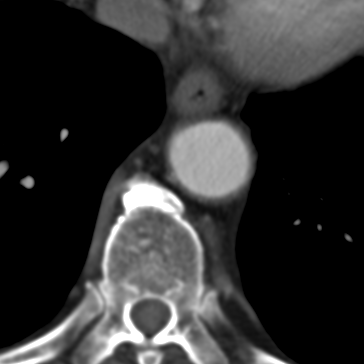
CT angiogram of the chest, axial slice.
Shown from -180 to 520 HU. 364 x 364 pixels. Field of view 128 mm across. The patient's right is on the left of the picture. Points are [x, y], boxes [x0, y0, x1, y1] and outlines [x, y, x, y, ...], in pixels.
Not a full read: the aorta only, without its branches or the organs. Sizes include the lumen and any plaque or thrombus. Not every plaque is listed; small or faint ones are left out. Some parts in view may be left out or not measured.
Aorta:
Descending thoracic aorta [171, 123, 246, 194]: no aneurysm, dissection or stenosis, 28 x 25 mm.
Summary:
No aneurysm, dissection or stenosis here.